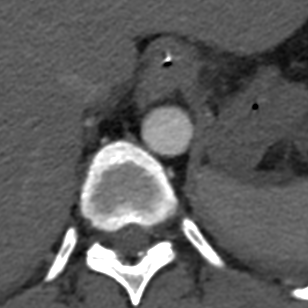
CT angiography of the chest, axial slice.
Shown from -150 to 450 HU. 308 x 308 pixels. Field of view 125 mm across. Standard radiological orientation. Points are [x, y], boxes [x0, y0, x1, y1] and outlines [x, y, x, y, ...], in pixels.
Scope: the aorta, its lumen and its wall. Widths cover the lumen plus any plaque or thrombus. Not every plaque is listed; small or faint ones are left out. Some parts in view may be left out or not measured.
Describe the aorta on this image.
Descending thoracic aorta [143, 108, 191, 153]: normal, 20 x 19 mm. Patent lumen: about 230 HU.